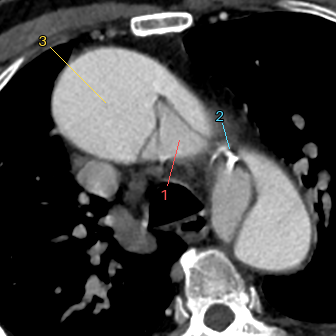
CT angiogram of the upper chest, axial slice.
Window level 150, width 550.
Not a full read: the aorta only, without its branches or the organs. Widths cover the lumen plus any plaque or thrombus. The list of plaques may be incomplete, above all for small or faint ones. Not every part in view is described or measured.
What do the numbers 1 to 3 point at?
1. True lumen of the aortic arch.
2. Wall calcification in the aortic arch.
3. False lumen of the aortic arch.
Dissection of the aortic arch. Aortic wall calcification.